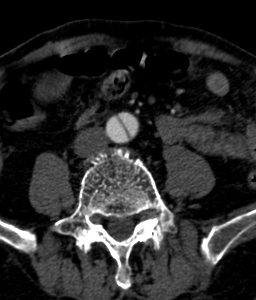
CT angiogram of the abdomen, axial slice.
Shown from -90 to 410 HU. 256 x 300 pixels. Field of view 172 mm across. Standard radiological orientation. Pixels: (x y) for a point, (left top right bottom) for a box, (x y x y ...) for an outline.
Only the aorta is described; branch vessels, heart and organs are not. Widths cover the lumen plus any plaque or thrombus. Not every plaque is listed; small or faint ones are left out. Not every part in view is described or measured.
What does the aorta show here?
Abdominal aorta outline (122 113 130 115 136 122 136 127 134 133 125 140 116 141 107 132 107 124 112 118): dissection, with two lumens, 21 x 18 mm. True lumen: outline (114 117 126 136 126 139 123 141 114 140 107 132 107 124), along the right posterior wall. False lumen: outline (122 113 130 115 136 122 135 131 132 135 119 115), on the left anterior side, about 240 HU.